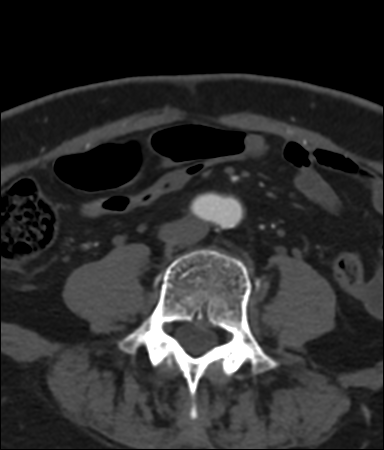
Transverse CT angiogram image through the abdomen.
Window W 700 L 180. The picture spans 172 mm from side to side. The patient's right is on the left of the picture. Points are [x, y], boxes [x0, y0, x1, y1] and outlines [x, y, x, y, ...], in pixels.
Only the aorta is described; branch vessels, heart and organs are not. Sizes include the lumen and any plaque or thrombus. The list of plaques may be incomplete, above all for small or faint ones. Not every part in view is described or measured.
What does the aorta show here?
Abdominal aorta [194, 194, 240, 230]: no aneurysm, dissection or stenosis, at or near the bifurcation, short axis about 14 mm. Lumen: about 290 HU.